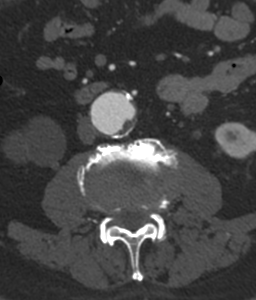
CT angiography of the abdomen, axial slice.
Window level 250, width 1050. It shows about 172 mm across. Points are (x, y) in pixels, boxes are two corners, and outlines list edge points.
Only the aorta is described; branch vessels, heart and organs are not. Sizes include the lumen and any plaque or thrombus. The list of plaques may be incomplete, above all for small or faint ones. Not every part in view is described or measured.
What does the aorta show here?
Abdominal aorta (90, 91)-(136, 137): aneurysm, 32 x 31 mm. Patent lumen: outline (108, 93) (121, 93) (124, 99) (128, 101) (133, 108) (131, 117) (124, 117) (121, 125) (118, 126) (119, 129) (114, 134) (110, 135) (100, 131) (91, 120) (92, 104) (101, 96), near 460 HU. Non-calcified wall material: outline (135, 110) (136, 117) (133, 125) (129, 126) (123, 132) (118, 133) (117, 132) (123, 127) (123, 122) (126, 118) (130, 119), on the left posterior side. Wall calcification: (128, 96), on the left anterior side.